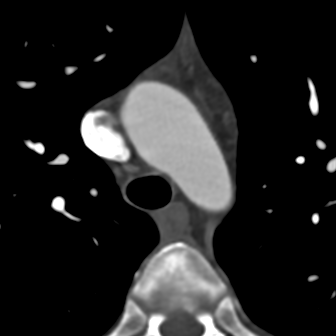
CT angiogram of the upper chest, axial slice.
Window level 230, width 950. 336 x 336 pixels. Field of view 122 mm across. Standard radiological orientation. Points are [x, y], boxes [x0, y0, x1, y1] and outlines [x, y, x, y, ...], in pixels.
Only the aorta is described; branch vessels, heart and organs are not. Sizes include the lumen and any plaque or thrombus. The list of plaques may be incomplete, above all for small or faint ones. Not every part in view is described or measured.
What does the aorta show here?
[{"segment": "aortic arch", "location": "outline [140, 83, 164, 84, 182, 94, 195, 107, 221, 153, 228, 173, 230, 199, 222, 209, 207, 209, 191, 200, 167, 172, 150, 165, 140, 155, 122, 122, 122, 109, 129, 92]", "finding": "normal", "size": "seen along its length, about 26 mm in width"}]